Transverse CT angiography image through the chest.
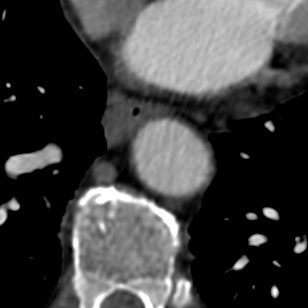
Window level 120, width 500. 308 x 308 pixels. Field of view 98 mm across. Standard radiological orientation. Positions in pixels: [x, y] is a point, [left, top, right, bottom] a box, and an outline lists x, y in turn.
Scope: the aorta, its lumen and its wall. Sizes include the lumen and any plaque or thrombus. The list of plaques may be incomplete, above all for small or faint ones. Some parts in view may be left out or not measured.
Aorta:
Descending aorta [136, 122, 207, 191]: not aneurysmal, dissected or narrowed, short axis about 20 mm (oblique cut).
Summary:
No aneurysm, dissection or stenosis here.